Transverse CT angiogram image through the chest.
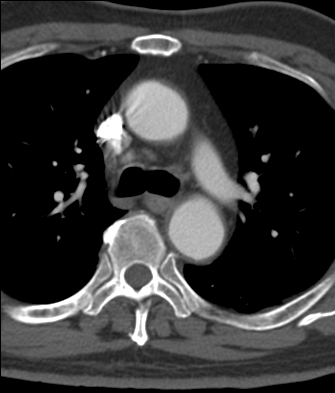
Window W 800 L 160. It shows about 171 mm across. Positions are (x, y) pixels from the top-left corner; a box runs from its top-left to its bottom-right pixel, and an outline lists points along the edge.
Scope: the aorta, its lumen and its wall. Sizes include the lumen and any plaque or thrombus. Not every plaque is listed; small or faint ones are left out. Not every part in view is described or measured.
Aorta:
Ascending aorta outline (144, 83) (163, 85) (182, 99) (186, 118) (185, 126) (179, 133) (170, 138) (151, 139) (142, 137) (132, 128) (126, 116) (127, 98): single lumen, without aneurysm or stenosis, diameter about 30 mm.
Descending thoracic aorta outline (187, 194) (207, 195) (219, 206) (226, 217) (226, 245) (211, 260) (188, 260) (180, 256) (169, 244) (169, 210) (179, 198): mild dilatation, diameter about 33 mm. Contrast-filled lumen: (196, 229). Non-calcified wall material: (216, 207), along the left anterior wall.
Summary:
Mild dilatation of the descending thoracic aorta. Atherosclerosis, with non-calcified plaque or thrombus.